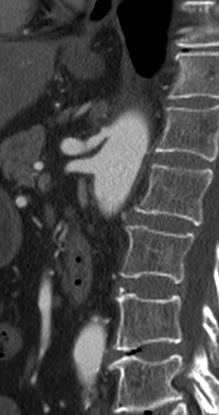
CT angiography of the abdomen, sagittal view.
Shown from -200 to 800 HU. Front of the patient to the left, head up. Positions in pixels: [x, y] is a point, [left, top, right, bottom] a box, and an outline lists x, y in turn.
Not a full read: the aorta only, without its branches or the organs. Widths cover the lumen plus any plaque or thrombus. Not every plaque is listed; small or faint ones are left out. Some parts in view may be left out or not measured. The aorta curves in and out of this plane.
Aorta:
Abdominal aorta [86, 104, 153, 211]: no dissection or stenosis seen. Lumen: outline [130, 113, 137, 114, 144, 121, 147, 146, 123, 201, 115, 209, 112, 207, 106, 211, 95, 192, 95, 174, 86, 168, 108, 140, 106, 136, 98, 136, 101, 130], near 460 HU. Non-calcified plaque or thrombus: [136, 182]; [139, 109].
Abdominal aorta [74, 316, 105, 367]: single lumen, without aneurysm or stenosis.
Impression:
No dissection or stenosis here. Non-calcified plaque or thrombus.